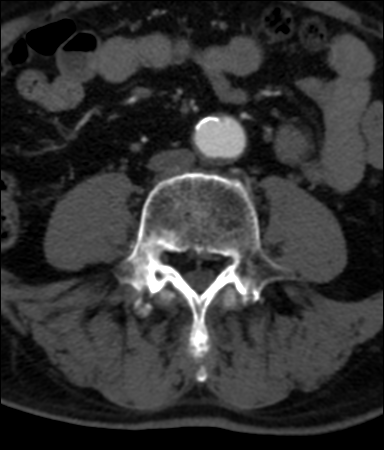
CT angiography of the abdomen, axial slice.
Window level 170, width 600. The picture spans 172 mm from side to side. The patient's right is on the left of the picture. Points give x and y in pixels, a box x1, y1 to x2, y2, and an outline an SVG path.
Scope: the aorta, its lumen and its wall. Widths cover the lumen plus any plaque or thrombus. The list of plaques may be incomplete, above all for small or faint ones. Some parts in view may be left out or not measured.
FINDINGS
Abdominal aorta outline M207 114L230 116L242 129V150L231 161L208 162L195 152L192 129L194 124Z: single lumen, without aneurysm or stenosis, measuring 24 by 22 mm. Patent lumen: outline M224 117H227L225 123L228 126L231 125V120H234L242 129V150L235 156H208L195 143V132L207 123L220 124Z, near 290 HU. Wall calcification: (x=205, y=120), along the right anterior wall.
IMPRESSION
No aneurysm, dissection or stenosis here. Atherosclerosis, with aortic wall calcification.